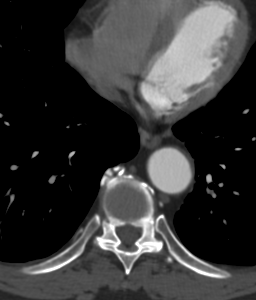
CT angiogram of the chest, axial slice.
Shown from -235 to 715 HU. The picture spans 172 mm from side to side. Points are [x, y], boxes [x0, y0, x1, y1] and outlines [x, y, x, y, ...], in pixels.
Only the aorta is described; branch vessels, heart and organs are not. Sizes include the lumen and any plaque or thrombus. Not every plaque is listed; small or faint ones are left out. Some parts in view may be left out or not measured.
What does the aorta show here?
Descending aorta [147, 147, 192, 193]: mildly dilated, 33 x 30 mm. Patent lumen: about 430 HU.